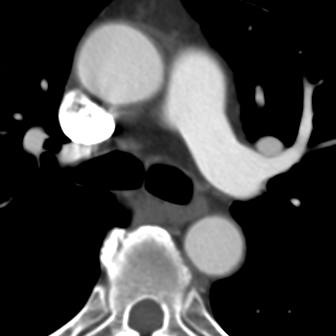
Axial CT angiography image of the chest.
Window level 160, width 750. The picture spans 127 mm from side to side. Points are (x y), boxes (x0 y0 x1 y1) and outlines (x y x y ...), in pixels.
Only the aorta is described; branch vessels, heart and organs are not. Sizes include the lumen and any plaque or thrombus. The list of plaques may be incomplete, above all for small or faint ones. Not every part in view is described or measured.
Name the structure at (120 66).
Contrast-filled lumen of the ascending aorta.
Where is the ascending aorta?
Outline (110 24 127 24 140 31 156 47 163 63 163 80 159 89 148 98 125 105 110 105 81 85 77 76 79 51 92 33 101 33).
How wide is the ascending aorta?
33 x 30 mm.
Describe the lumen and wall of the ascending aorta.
Contrast-filled lumen: about 370 HU.
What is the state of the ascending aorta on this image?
No aneurysm, dissection or stenosis.
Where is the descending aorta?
Outline (205 217 227 219 241 237 241 257 221 275 201 271 185 251 187 232).
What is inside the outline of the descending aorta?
Contrast-filled lumen: near 330 HU.
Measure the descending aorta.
Measuring 22 by 21 mm.
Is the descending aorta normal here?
Not aneurysmal, dissected or narrowed.